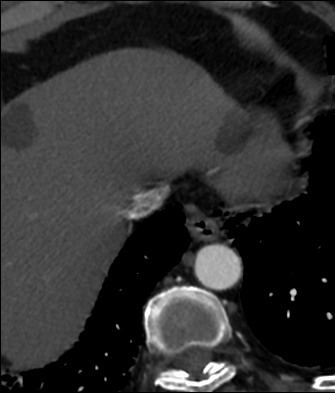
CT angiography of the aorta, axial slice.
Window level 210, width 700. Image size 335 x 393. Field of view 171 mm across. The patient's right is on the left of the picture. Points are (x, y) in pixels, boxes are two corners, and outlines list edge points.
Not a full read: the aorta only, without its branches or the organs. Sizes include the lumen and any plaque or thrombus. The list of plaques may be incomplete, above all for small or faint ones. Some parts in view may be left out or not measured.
Findings:
Aorta (195, 245)-(240, 289): single lumen, without aneurysm or stenosis, diameter about 23 mm.
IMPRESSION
No aneurysm, dissection or stenosis here.